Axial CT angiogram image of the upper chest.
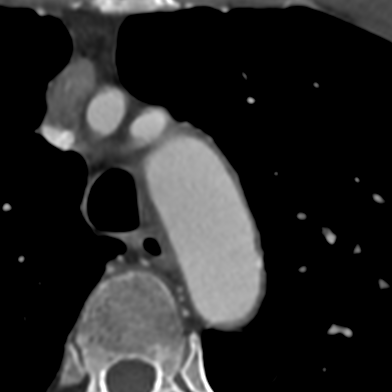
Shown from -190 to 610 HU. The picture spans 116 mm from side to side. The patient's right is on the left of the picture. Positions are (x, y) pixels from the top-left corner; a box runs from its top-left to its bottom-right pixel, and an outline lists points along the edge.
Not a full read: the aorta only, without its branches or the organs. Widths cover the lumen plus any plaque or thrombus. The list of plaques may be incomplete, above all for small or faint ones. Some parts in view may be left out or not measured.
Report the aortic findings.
Aortic arch outline (147, 109) (161, 109) (170, 134) (193, 136) (221, 159) (248, 211) (255, 248) (262, 257) (259, 294) (250, 312) (234, 323) (208, 323) (190, 298) (167, 229) (149, 193) (145, 159) (152, 149) (148, 144) (138, 144) (131, 135) (131, 123): no aneurysm, dissection or stenosis, seen along its length, about 24 mm in width. Patent lumen: about 330 HU.